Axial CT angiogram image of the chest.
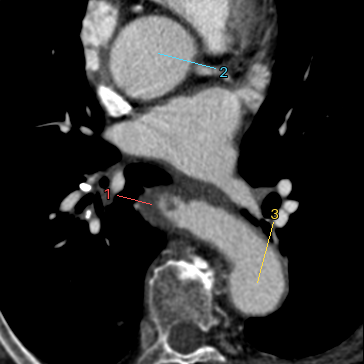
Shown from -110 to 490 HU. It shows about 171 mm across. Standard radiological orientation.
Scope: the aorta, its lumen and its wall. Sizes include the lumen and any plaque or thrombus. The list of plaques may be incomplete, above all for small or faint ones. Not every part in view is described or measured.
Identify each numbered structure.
1. Non-calcified plaque or thrombus in the descending thoracic aorta.
2. Contrast-filled lumen of the proximal ascending aorta.
3. Contrast-filled lumen of the descending thoracic aorta.
Borderline calibre of the proximal ascending aorta. Atherosclerosis, with non-calcified plaque or thrombus.